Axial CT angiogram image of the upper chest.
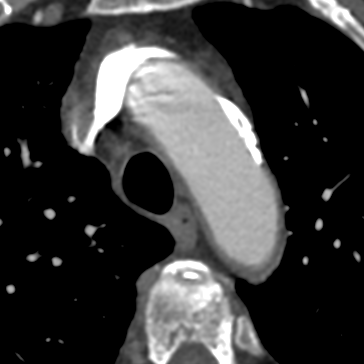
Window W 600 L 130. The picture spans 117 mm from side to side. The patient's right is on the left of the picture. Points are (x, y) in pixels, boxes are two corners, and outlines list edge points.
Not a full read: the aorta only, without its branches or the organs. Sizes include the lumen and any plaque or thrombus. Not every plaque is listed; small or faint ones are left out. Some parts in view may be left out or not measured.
Findings:
Aortic arch outline (143, 66) (189, 70) (214, 93) (227, 99) (248, 122) (261, 159) (277, 181) (284, 206) (282, 258) (260, 282) (240, 280) (226, 269) (197, 215) (187, 179) (151, 129) (141, 123) (124, 102) (126, 86): not aneurysmal, dissected or narrowed, seen along its length, about 27 mm in width. Lumen: near 250 HU. Non-calcified wall material: (251, 272), near 50 HU. Wall calcification: (250, 138).
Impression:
No aneurysm, dissection or stenosis here. Atherosclerosis, with calcified and non-calcified wall material.